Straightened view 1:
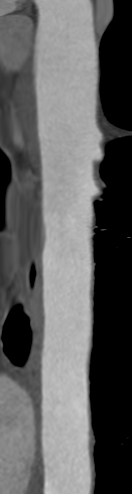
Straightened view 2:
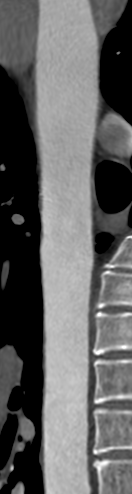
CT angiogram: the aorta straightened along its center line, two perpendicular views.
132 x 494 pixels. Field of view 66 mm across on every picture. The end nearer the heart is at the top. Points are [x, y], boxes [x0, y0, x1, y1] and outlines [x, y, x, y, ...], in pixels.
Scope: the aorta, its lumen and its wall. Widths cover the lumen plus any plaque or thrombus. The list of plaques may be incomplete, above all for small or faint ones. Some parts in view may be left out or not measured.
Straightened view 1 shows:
Aorta from the ascending part to the descending thoracic part: [36, 0, 101, 493]
- finding: single lumen, without aneurysm or stenosis
- size: up to about 30 mm wide on this picture
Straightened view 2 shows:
Aorta from the ascending part to the descending thoracic part: [36, 0, 97, 493]
- finding: single lumen, without aneurysm or stenosis
- size: up to about 30 mm wide on this picture
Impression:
No aneurysm, dissection or stenosis here.